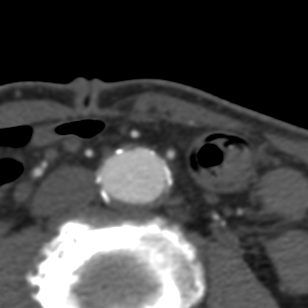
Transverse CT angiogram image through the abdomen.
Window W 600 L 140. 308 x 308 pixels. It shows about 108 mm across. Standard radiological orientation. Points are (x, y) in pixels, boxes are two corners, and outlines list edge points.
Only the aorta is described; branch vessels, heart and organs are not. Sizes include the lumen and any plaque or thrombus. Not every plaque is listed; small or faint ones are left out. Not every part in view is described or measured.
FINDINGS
Abdominal aorta (97, 147)-(171, 213): not aneurysmal, dissected or narrowed, diameter about 25 mm. Lumen: outline (132, 157) (151, 160) (169, 174) (166, 187) (149, 202) (125, 202) (107, 196) (97, 182) (101, 168) (109, 168) (123, 158), about 250 HU. Non-calcified plaque or thrombus: outline (163, 191) (167, 192) (165, 199) (148, 213) (124, 213) (110, 203) (111, 198) (125, 203) (149, 203), on the posterior side.
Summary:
No aneurysm, dissection or stenosis here. Non-calcified plaque or thrombus.